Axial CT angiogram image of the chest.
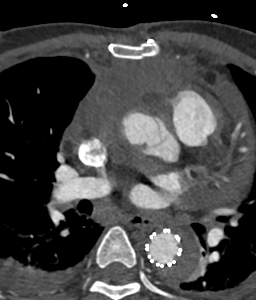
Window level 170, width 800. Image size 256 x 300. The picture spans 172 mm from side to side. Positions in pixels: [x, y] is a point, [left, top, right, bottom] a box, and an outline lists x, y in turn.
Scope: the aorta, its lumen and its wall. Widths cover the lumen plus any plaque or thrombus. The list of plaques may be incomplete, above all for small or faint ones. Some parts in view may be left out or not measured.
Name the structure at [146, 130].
Contrast-filled lumen of the proximal ascending aorta.
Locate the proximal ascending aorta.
[123, 113, 178, 159].
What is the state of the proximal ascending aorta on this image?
No aneurysm, dissection or stenosis.
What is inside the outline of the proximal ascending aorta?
Contrast-filled lumen: near 360 HU.
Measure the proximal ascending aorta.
Seen along its length, about 22 mm in width.
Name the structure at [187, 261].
Non-calcified wall material in the descending aorta.
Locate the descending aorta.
[148, 228, 199, 278].
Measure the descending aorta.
34 x 34 mm.
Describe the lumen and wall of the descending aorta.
True lumen: outline [162, 232, 170, 232, 178, 242, 176, 245, 178, 247, 176, 253, 173, 258, 168, 258, 169, 261, 166, 263, 160, 260, 157, 261, 153, 257, 150, 248, 151, 240], on the right anterior side, near 360 HU. Non-calcified wall material: [187, 261], on the left posterior side, near 60 HU. A stent is in place; its struts show as bright spots around the lumen.
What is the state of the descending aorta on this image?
Dissection.